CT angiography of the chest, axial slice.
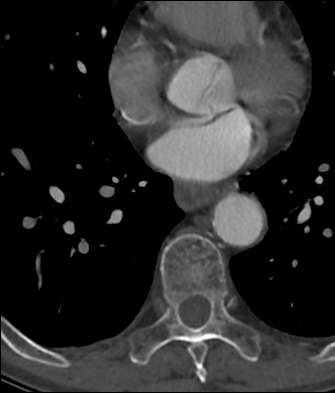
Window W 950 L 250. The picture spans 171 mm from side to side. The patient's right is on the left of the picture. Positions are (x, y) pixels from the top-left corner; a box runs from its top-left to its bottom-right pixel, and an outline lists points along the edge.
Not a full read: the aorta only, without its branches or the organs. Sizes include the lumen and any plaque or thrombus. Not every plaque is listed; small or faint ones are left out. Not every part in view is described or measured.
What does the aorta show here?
[{"segment": "descending thoracic aorta", "location": "(212, 193)-(264, 245)", "finding": "no aneurysm, dissection or stenosis", "size": "about 27 mm across"}]